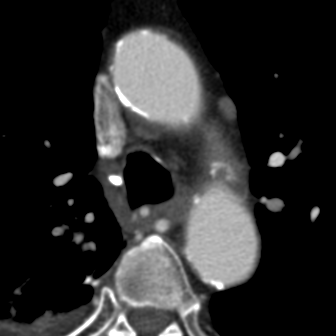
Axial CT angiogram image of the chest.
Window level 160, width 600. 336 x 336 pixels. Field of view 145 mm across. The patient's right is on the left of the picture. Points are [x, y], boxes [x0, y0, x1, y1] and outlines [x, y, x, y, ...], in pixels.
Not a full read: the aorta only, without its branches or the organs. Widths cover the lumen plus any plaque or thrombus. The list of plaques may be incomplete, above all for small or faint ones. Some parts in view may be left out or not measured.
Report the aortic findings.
Ascending aorta [111, 27, 198, 124]: single lumen, without dissection or stenosis; this cut does not show the true width, short axis about 34 mm (oblique cut). Wall calcification: [120, 43], on the right anterior side; [123, 99], along the right posterior wall.
Descending thoracic aorta [185, 186, 256, 288]: not aneurysmal, dissected or narrowed, short axis about 30 mm (oblique cut). Patent lumen: about 280 HU. Wall calcification: [219, 286], on the posterior side.